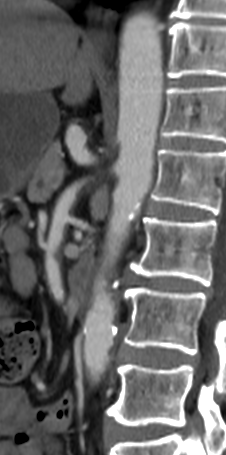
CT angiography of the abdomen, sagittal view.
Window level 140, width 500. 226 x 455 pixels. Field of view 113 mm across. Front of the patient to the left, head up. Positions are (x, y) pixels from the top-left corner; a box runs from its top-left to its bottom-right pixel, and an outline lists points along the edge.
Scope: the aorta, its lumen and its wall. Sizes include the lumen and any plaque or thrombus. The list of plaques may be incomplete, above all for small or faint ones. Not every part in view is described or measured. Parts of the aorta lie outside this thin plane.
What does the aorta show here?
Aorta from the descending thoracic part to the abdominal part outline (136, 7) (151, 10) (150, 16) (155, 20) (161, 45) (163, 84) (152, 151) (152, 189) (146, 193) (143, 209) (136, 218) (124, 252) (107, 257) (103, 251) (105, 235) (109, 233) (114, 188) (119, 182) (114, 165) (121, 149) (117, 130) (122, 36) (131, 19) (129, 15): not aneurysmal, dissected or narrowed, greatest width here about 21 mm. Non-calcified wall material: (124, 241); (140, 11). Calcified plaque: (131, 216).
Abdominal aorta (81, 265)-(119, 384): not aneurysmal, dissected or narrowed, up to about 16 mm wide on this picture. Patent lumen: outline (99, 280) (105, 281) (103, 289) (109, 293) (114, 313) (110, 329) (112, 346) (108, 350) (109, 359) (98, 378) (93, 379) (84, 357) (85, 336) (83, 333) (86, 329) (83, 326) (86, 315) (93, 305) (95, 286), near 220 HU. Non-calcified wall material: (90, 380); outline (100, 265) (116, 266) (116, 274) (110, 286) (114, 289) (112, 294) (105, 289) (106, 280) (98, 278); (117, 311). Calcified plaque: (114, 330); (115, 284).